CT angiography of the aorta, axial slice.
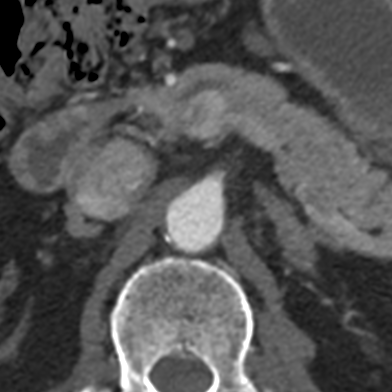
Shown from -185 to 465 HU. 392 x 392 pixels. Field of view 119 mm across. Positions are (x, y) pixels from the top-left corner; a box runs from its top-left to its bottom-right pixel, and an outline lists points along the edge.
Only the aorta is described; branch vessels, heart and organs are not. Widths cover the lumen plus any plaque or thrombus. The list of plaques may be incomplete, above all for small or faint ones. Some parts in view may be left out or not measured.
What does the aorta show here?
Aorta (166, 188)-(222, 251): not aneurysmal, dissected or narrowed, measuring 19 by 17 mm.